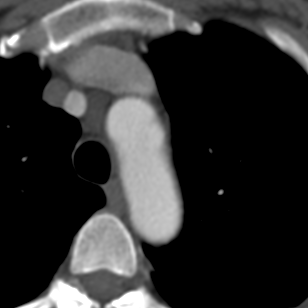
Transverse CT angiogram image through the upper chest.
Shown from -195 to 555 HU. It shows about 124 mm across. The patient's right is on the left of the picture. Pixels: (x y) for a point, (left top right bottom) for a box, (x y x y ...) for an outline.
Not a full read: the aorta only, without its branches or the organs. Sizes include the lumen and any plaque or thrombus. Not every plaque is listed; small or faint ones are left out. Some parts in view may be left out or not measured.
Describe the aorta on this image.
Aortic arch outline (126 98 138 98 147 103 162 132 161 151 177 200 176 230 163 241 152 241 133 223 123 183 122 162 117 144 108 132 110 110): not aneurysm-sized on this cut, with no dissection or stenosis, seen along its length, about 19 mm in width.